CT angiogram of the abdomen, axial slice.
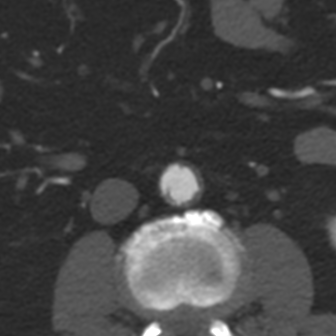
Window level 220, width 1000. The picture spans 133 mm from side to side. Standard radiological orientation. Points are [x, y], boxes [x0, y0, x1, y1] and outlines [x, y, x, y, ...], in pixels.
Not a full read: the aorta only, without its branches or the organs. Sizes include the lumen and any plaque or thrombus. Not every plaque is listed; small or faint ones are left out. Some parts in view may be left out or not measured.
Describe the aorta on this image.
Abdominal aorta: [161, 167, 196, 200]
- finding: no aneurysm, dissection or stenosis
- size: measuring 15 by 12 mm
- contrast-filled lumen: near 450 HU